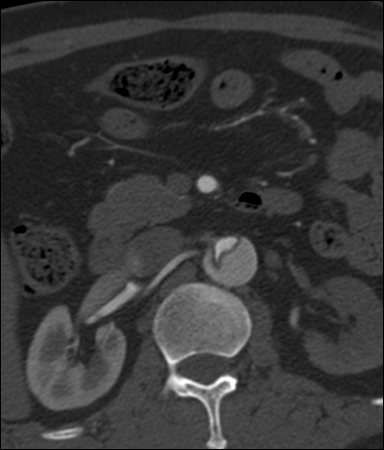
Axial CT angiography image of the abdomen.
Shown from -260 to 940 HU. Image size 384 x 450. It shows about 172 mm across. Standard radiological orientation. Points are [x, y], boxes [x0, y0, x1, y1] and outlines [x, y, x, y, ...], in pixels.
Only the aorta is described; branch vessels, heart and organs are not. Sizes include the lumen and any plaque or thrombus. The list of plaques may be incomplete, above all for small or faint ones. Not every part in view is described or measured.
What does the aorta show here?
Abdominal aorta [203, 237, 257, 285]: dissected, with a true and a false lumen, measuring 24 by 22 mm. True lumen: outline [222, 237, 236, 237, 237, 242, 227, 252, 224, 251, 215, 258, 213, 246, 215, 240], on the right anterior side. False lumen: outline [244, 238, 252, 244, 257, 258, 252, 277, 239, 285, 225, 285, 215, 281, 206, 272, 203, 263, 210, 260, 218, 270, 222, 258], near 280 HU.